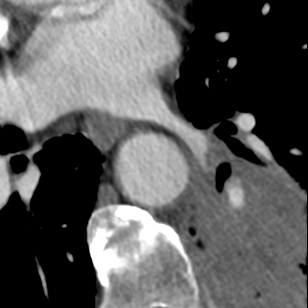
CT angiogram of the chest, axial slice.
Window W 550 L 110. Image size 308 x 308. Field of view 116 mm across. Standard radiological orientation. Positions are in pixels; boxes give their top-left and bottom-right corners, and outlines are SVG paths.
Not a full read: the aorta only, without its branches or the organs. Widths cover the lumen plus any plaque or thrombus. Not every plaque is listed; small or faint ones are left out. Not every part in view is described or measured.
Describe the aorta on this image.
[{"segment": "descending thoracic aorta", "location": "x1=113 y1=134 x2=187 y2=204", "finding": "not aneurysmal, dissected or narrowed", "size": "28 x 27 mm", "contrast-filled lumen": "about 220 HU", "non-calcified wall material": "outline M117 154L119 179L128 199L118 194L113 182V159Z, on the right side"}]